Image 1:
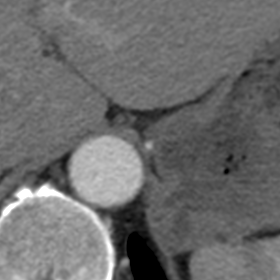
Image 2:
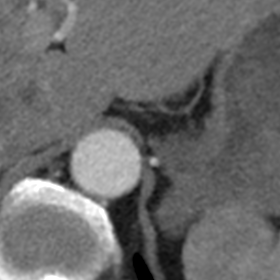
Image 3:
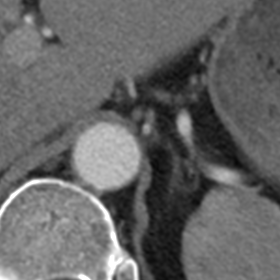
Consecutive axial CT angiogram images running from head to feet.
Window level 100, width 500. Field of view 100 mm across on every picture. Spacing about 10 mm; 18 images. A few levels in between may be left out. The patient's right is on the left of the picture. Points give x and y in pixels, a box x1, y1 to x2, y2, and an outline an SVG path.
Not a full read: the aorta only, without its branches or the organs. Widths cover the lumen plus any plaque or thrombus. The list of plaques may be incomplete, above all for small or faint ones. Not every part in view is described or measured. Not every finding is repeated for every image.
Image 3. Aorta x1=74 y1=124 x2=139 y2=189: single lumen, without aneurysm or stenosis, diameter about 23 mm.
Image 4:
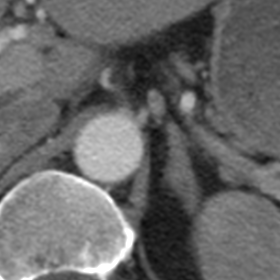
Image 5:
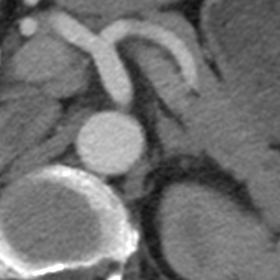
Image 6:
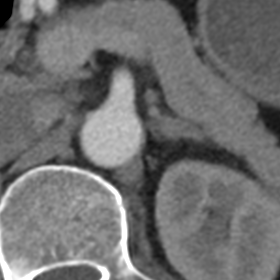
Image 5. Abdominal aorta x1=78 y1=113 x2=141 y2=172: single lumen, without aneurysm or stenosis, diameter about 22 mm.
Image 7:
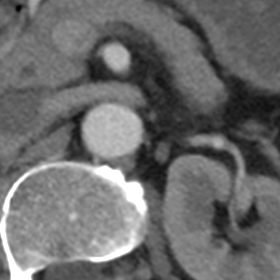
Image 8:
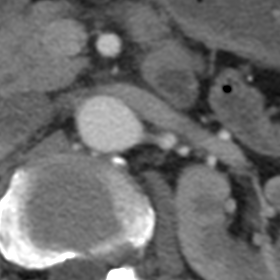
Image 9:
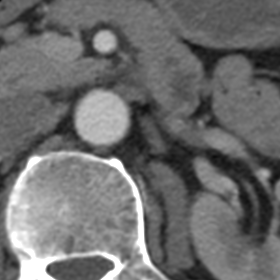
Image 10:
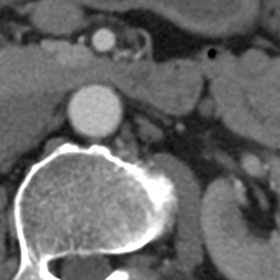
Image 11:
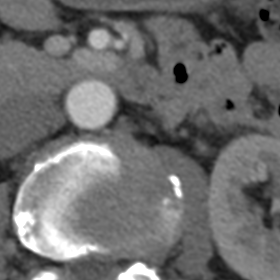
Image 9. Abdominal aorta x1=78 y1=92 x2=126 y2=140: no aneurysm, dissection or stenosis, 18 x 18 mm.
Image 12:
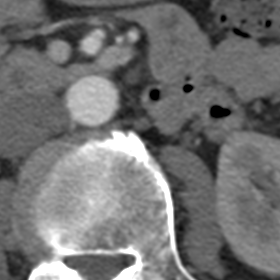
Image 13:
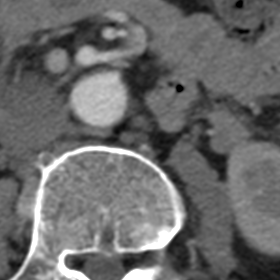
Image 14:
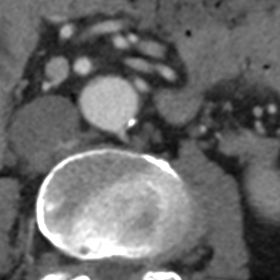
Image 14. Abdominal aorta x1=82 y1=79 x2=135 y2=129: no aneurysm, dissection or stenosis, diameter about 19 mm. Wall calcification: (x=131, y=122), along the left posterior wall.
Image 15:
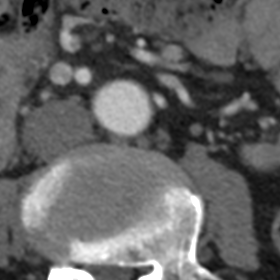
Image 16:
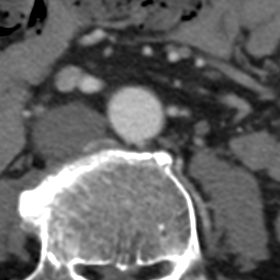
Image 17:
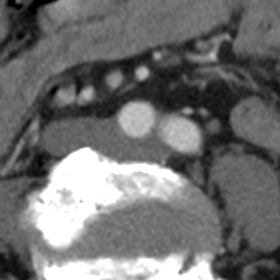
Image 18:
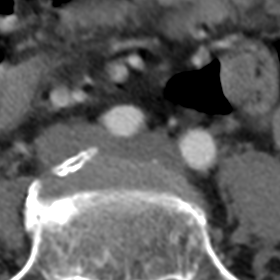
Image 16. Abdominal aorta x1=110 y1=88 x2=160 y2=138: single lumen, without aneurysm or stenosis, measuring 19 by 17 mm.
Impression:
No aneurysm, dissection or stenosis on these images. Atherosclerosis, with calcified plaque.